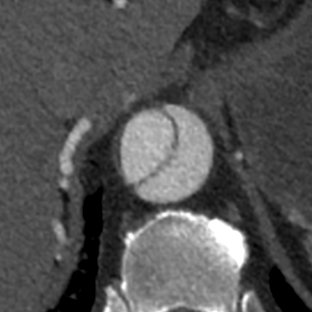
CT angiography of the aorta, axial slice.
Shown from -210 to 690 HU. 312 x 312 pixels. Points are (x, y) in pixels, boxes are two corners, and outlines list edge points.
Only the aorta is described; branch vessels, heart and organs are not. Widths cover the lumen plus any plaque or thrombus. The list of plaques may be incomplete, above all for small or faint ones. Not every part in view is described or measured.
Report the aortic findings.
Aorta (121, 105)-(212, 203): dissection. True lumen: outline (162, 108) (168, 112) (164, 120) (173, 124) (170, 150) (159, 165) (150, 162) (154, 167) (151, 173) (138, 172) (137, 185) (126, 182) (121, 172) (121, 145) (128, 135) (123, 133) (123, 128) (133, 114), on the right anterior side. False lumen: outline (168, 105) (188, 109) (205, 124) (212, 140) (212, 165) (195, 191) (177, 200) (159, 203) (142, 198) (137, 188) (144, 176) (155, 175) (154, 171) (167, 158) (171, 145) (178, 143) (178, 135) (174, 133) (176, 124) (169, 115), along the left posterior wall, about 380 HU.